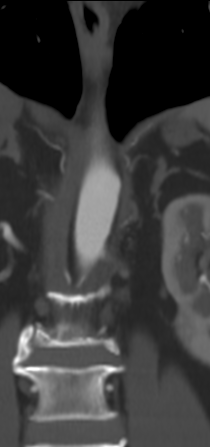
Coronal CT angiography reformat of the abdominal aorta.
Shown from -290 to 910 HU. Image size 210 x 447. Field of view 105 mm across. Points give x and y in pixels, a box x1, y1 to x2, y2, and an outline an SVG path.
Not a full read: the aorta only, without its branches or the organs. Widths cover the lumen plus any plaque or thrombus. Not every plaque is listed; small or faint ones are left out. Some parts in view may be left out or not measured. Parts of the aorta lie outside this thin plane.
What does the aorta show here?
Abdominal aorta: outline M93 155H104L108 160L120 180V189L115 214L101 256L89 269H83L76 252L74 226L82 181Z
- finding: single lumen, without aneurysm or stenosis
- size: up to about 20 mm wide on this picture